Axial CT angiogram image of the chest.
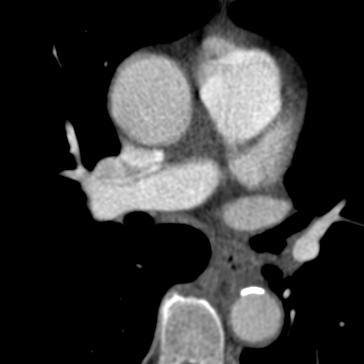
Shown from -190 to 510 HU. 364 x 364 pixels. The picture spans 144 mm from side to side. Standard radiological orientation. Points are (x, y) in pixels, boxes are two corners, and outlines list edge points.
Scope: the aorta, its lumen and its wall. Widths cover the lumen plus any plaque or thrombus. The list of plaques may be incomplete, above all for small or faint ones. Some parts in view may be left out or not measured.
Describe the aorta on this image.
Ascending aorta: (113, 57)-(190, 144)
- finding: no aneurysm, dissection or stenosis
- size: diameter about 33 mm
Descending aorta: (231, 284)-(278, 339)
- finding: not aneurysmal, dissected or narrowed
- size: measuring 22 by 19 mm
- calcified plaque: (257, 290), on the anterior side